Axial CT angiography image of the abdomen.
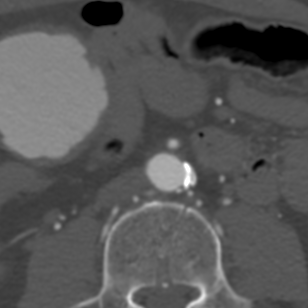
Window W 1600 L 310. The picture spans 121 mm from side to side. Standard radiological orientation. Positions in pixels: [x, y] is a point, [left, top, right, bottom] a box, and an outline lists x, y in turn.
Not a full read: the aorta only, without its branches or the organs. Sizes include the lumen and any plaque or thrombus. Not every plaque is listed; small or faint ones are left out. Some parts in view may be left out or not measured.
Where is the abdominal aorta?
[147, 154, 195, 194].
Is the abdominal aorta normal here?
No aneurysm, dissection or stenosis.
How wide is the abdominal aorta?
Short axis about 14 mm (oblique cut).
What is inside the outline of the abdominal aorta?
Patent lumen: outline [157, 154, 171, 154, 178, 161, 180, 178, 177, 184, 169, 185, 168, 190, 160, 190, 147, 175, 148, 161], along the right wall. Wall calcification: [186, 182], on the left side.